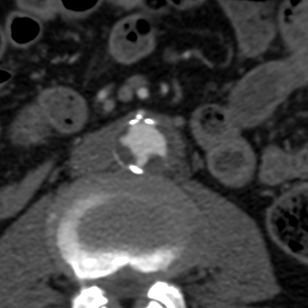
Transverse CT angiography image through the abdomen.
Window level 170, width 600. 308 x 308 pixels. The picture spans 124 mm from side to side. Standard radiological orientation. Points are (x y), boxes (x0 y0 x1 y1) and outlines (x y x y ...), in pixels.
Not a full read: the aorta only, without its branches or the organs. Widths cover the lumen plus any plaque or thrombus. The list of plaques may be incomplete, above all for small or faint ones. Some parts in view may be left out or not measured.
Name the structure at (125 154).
Non-calcified plaque or thrombus in the abdominal aorta.
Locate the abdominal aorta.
(113 115 171 174).
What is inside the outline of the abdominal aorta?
Lumen: (145 142), taking 40% of the vessel's area, near 260 HU. Non-calcified plaque or thrombus: (125 154), along the right wall; (154 161), on the left posterior side; (160 127), along the left anterior wall. Wall calcification: (135 169), along the posterior wall; (148 121), on the anterior side.
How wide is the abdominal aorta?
Measuring 25 by 23 mm.
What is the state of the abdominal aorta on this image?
Stenosis.